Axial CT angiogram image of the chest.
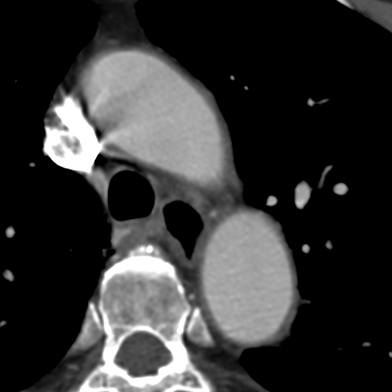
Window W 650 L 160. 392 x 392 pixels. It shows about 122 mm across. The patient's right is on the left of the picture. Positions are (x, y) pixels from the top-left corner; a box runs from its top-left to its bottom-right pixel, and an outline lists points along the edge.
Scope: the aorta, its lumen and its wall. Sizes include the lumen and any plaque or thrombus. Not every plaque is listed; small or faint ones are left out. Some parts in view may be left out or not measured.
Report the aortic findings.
Ascending aorta: (85, 51)-(222, 181)
- finding: no aneurysm, dissection or stenosis
- size: cut lengthwise, about 29 mm wide
Descending thoracic aorta: (203, 214)-(290, 340)
- finding: single lumen, without aneurysm or stenosis
- size: short axis about 27 mm (oblique cut)
- lumen: about 250 HU